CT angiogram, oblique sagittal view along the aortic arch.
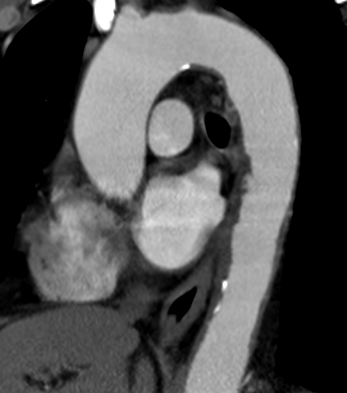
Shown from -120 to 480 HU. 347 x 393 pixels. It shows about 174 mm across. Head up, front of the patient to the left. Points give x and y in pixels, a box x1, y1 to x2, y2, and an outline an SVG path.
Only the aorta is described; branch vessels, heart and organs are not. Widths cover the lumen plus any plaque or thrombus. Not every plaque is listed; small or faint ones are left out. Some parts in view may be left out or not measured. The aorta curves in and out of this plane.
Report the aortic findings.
Aorta from the ascending part to the diaphragm x1=74 y1=6 x2=300 y2=392: mild dilatation in the arch, up to about 37 mm wide on this picture. Non-calcified wall material: (x=218, y=293); (x=225, y=261); (x=243, y=184). Wall calcification: (x=186, y=66); (x=224, y=284).